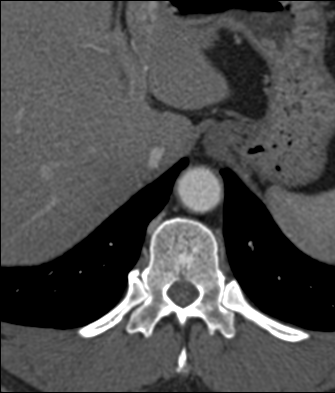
Transverse CT angiogram image through the aorta.
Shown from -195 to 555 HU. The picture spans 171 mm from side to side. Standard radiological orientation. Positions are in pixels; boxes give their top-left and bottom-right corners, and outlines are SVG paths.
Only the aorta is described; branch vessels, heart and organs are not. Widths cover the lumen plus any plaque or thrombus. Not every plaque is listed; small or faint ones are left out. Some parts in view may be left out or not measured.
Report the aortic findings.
Aorta x1=177 y1=168 x2=223 y2=211: no aneurysm, dissection or stenosis, about 24 mm across.